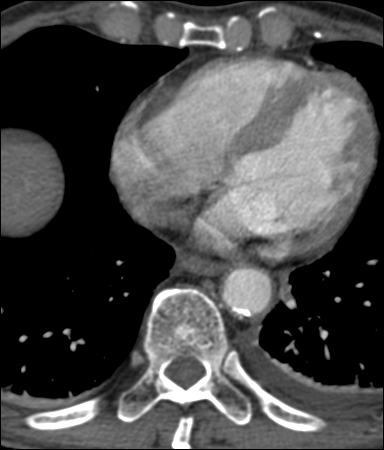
Transverse CT angiogram image through the chest.
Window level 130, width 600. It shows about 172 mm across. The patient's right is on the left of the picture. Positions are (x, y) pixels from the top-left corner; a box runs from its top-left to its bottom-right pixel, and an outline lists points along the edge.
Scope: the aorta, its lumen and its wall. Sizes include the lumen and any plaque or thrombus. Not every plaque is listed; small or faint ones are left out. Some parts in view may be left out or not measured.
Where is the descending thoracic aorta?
Outline (239, 267) (260, 270) (270, 280) (269, 302) (261, 311) (249, 317) (234, 314) (225, 306) (222, 299) (225, 279).
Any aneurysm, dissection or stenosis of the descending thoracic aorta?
Not aneurysmal, dissected or narrowed.
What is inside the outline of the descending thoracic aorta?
Lumen: near 260 HU. Calcified plaque: (246, 312), on the posterior side.
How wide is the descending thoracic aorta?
Diameter about 22 mm.